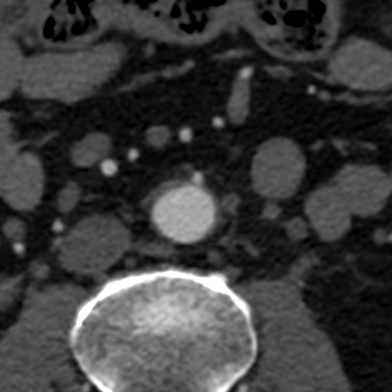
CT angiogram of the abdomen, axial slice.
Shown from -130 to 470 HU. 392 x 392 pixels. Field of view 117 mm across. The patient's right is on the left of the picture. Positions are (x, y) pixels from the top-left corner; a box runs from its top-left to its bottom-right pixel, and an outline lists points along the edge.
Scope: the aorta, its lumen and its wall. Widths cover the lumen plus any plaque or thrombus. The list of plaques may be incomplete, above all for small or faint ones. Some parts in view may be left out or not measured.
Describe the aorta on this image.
Abdominal aorta (155, 187)-(212, 240): single lumen, without aneurysm or stenosis, about 17 mm across. Lumen: about 260 HU.